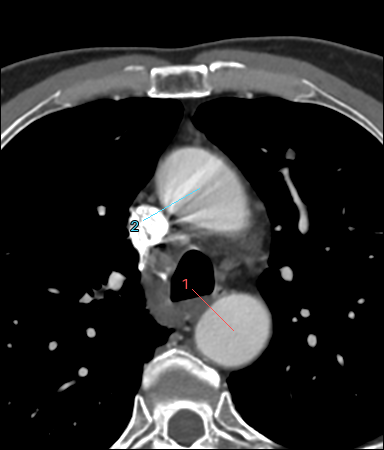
Transverse CT angiography image through the chest.
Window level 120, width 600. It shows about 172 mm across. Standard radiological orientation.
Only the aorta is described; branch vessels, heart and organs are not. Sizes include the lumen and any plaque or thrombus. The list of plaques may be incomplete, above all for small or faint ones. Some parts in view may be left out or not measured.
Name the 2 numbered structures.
1. Patent lumen of the descending thoracic aorta.
2. Patent lumen of the ascending aorta.
Mild dilatation of the descending thoracic aorta.